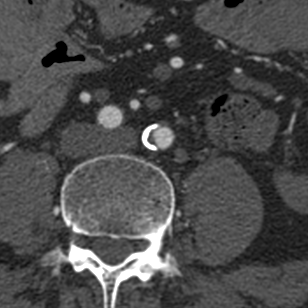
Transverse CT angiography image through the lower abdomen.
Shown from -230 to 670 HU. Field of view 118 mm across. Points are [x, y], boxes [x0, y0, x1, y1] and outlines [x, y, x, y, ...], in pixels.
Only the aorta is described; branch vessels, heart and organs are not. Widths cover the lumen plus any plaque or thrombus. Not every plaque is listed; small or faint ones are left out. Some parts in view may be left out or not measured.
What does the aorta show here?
Right iliac artery [99, 106, 121, 126]: not aneurysmal, dissected or narrowed, diameter about 8 mm.
Left iliac artery [146, 124, 170, 149]: no aneurysm, dissection or stenosis, about 10 mm across. Contrast-filled lumen: outline [161, 126, 170, 131, 170, 143, 165, 147, 152, 134]. Calcified plaque: [146, 133].